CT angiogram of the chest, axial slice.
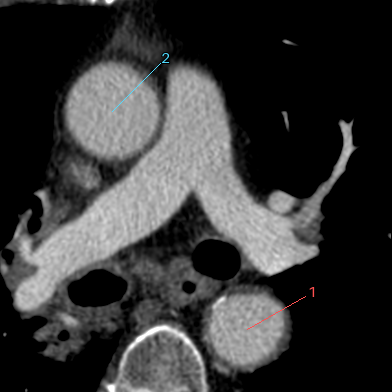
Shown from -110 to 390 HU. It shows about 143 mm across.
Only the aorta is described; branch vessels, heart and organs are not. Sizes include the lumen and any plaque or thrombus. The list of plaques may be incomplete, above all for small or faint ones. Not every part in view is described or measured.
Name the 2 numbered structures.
1. Contrast-filled lumen of the descending aorta.
2. Contrast-filled lumen of the ascending aorta.
No aneurysm, dissection or stenosis here. Atherosclerosis, with calcified and non-calcified wall material.